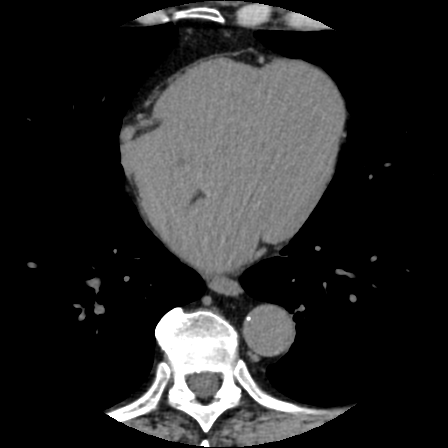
Transverse CT image through the chest.
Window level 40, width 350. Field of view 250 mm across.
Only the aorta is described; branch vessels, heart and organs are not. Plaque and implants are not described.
The image passes through the descending aorta.
Conclusion:
No intravenous contrast. Attenuation in the aorta is near 50 HU. No aortic aneurysm.